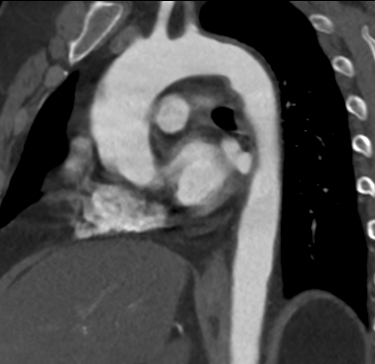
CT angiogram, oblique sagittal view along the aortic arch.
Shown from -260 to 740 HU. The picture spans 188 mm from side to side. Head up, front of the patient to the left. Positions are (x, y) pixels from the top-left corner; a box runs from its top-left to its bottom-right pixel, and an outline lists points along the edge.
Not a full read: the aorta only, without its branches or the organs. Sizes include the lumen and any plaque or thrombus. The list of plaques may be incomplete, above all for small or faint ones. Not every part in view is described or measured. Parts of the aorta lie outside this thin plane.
Aorta:
Aorta from the ascending part to the diaphragm outline (186, 26) (249, 47) (274, 93) (278, 239) (257, 363) (230, 363) (233, 261) (259, 165) (255, 128) (241, 95) (223, 74) (191, 74) (153, 99) (150, 151) (98, 151) (92, 134) (90, 111) (99, 86) (131, 42) (154, 30) (173, 35): single lumen, without aneurysm or stenosis, greatest width here about 29 mm. Non-calcified plaque or thrombus: (223, 40).
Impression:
No aneurysm, dissection or stenosis here. Atherosclerosis, with non-calcified plaque or thrombus.